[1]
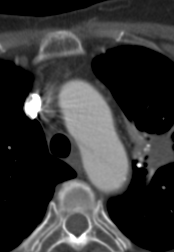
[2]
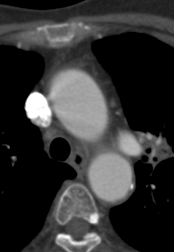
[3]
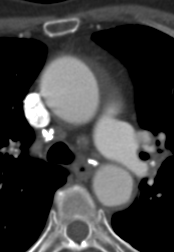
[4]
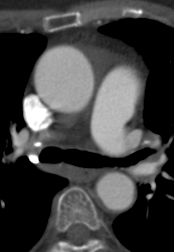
Axial CT angiogram series of the aorta from top to bottom.
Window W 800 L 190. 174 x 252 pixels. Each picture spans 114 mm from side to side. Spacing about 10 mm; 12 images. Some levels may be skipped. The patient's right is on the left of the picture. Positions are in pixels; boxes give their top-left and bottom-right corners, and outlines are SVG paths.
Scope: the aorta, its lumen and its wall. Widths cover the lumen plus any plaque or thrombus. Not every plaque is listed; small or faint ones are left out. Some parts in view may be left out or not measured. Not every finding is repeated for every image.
Image 2. Ascending aorta outline M70 70L79 71L88 76L103 98L106 108V123L102 132L95 138L81 137L72 132L58 116L54 109V104L49 98L51 87L55 79L61 73Z: no aneurysm, dissection or stenosis, about 32 mm wide, cut at a slant. Descending aorta outline M103 154L118 155L128 164L135 175V189L132 194L124 200H106L93 190L89 178V169L93 161Z: not aneurysmal, dissected or narrowed, short axis about 29 mm (oblique cut). Non-calcified wall material: (x=129, y=193), on the left posterior side; (x=133, y=178), on the left side. Calcified plaque: (x=131, y=186), along the left posterior wall.
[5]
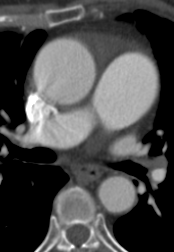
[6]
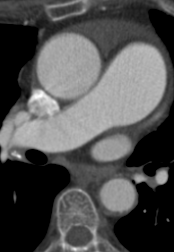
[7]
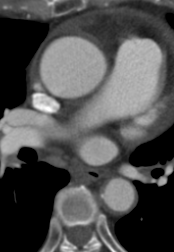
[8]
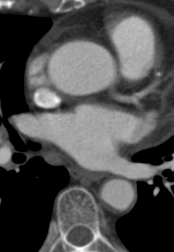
Image 7. Ascending aorta outline M64 37L86 40L99 51L105 63V72L101 79L88 91L73 96L54 94L46 86L41 75L42 59L46 51L55 41Z: wider than usual, measuring 43 by 39 mm. Descending aorta outline M114 177L127 179L132 183L136 191L134 205L130 210L122 214L109 212L104 208L99 199V192L104 183Z: not aneurysmal, dissected or narrowed, about 25 mm across. Patent lumen: (x=119, y=195). Non-calcified wall material: (x=103, y=189), on the right anterior side; (x=108, y=208), on the posterior side.
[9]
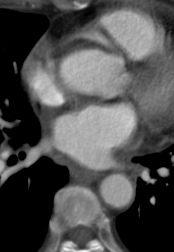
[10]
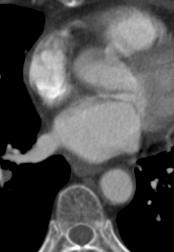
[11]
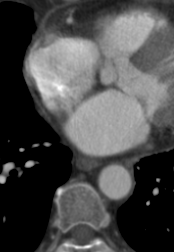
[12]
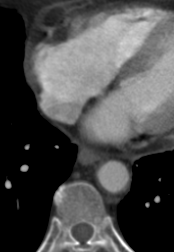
Image 11. Descending aorta outline M112 166L123 168L129 177V187L127 191L118 197L107 195L100 187V178L104 171Z: not aneurysmal, dissected or narrowed, diameter about 20 mm.
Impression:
Mild dilatation of the ascending aorta, seen from images 5 to 7. No dissection or stenosis on these images. Atherosclerosis, with calcified and non-calcified wall material.